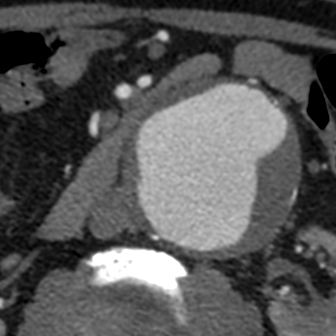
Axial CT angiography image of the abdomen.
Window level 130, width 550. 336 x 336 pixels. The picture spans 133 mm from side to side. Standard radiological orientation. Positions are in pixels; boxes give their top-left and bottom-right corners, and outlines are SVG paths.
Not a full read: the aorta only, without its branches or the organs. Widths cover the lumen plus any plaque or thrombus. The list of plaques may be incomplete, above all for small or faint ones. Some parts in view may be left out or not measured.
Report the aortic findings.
[{"segment": "abdominal aorta", "location": "x1=135 y1=84 x2=298 y2=256", "finding": "aneurysmal dilatation", "size": "about 67 mm across", "patent lumen": "outline M222 84H236L260 91L283 114L286 129L279 143L254 162V200L249 206L247 224L237 241L210 249L191 248L160 236L147 217L138 195L141 169L137 142L141 127L155 113Z", "non-calcified wall material": "(x=140, y=218), on the right posterior side; (x=276, y=179), on the left posterior side"}]